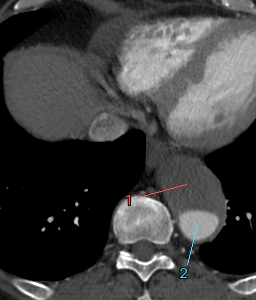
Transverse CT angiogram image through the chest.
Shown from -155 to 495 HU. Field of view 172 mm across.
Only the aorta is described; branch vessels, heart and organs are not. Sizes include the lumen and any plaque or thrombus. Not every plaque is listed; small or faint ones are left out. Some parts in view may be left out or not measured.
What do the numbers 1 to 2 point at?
1. Non-calcified plaque or thrombus in the descending aorta.
2. True lumen of the descending aorta.
Dissection of the descending aorta.